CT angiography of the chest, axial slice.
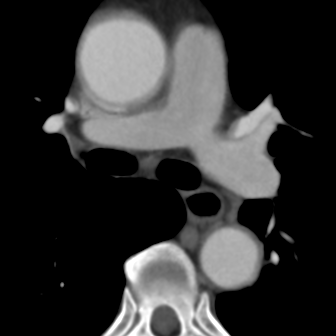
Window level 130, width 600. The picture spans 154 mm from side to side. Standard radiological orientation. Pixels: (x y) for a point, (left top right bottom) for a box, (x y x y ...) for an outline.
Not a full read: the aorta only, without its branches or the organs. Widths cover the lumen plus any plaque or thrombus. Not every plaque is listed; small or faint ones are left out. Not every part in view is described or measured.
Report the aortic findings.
[{"segment": "ascending aorta", "location": "outline (112 20 145 24 158 36 164 51 164 64 154 86 139 98 130 101 112 102 98 96 90 88 80 62 86 34 98 24)", "finding": "borderline in width, below aneurysm size; no dissection or stenosis", "size": "39 x 38 mm", "contrast-filled lumen": "about 260 HU"},
{"segment": "descending thoracic aorta", "location": "outline (222 229 233 229 243 233 253 243 256 251 250 275 231 285 216 282 203 266 204 247 212 236)", "finding": "not aneurysmal, dissected or narrowed", "size": "about 25 mm across", "contrast-filled lumen": "about 230 HU"}]